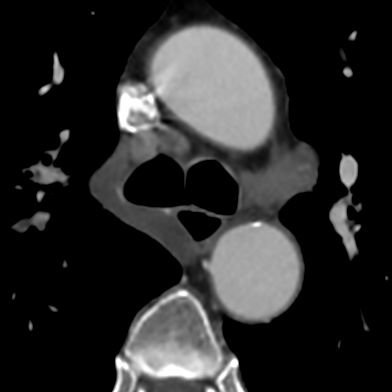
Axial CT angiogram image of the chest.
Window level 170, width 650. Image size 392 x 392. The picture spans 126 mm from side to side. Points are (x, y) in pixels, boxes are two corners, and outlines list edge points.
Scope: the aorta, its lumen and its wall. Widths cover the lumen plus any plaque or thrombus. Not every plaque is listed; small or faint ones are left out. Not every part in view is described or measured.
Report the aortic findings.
Ascending aorta: (150, 26)-(272, 146)
- finding: not aneurysmal, dissected or narrowed
- size: short axis about 32 mm (oblique cut)
- patent lumen: near 290 HU
Descending aorta: (210, 222)-(297, 317)
- finding: single lumen, without aneurysm or stenosis
- size: about 29 mm across
- patent lumen: about 270 HU
- wall calcification: (257, 224), on the anterior side